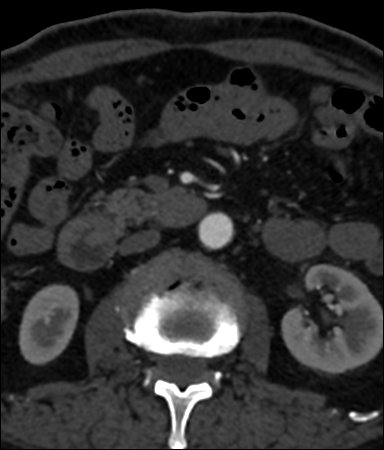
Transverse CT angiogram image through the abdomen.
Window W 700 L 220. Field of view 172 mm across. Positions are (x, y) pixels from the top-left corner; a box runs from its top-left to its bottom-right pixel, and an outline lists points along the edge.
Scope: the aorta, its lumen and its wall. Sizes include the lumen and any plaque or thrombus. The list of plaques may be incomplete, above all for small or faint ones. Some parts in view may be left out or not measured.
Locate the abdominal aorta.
(200, 213)-(231, 248).
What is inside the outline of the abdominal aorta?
Contrast-filled lumen: near 330 HU.
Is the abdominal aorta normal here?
No aneurysm, dissection or stenosis.
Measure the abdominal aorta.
About 15 mm across.